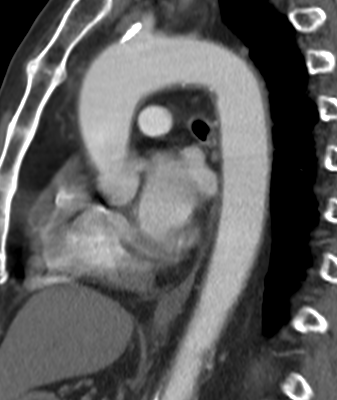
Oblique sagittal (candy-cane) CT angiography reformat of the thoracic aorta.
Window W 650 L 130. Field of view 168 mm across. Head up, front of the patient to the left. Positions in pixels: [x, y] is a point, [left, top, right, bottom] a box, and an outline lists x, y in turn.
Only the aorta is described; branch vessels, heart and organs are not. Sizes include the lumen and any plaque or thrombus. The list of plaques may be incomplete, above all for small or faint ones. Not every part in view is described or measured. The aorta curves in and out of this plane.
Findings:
Aorta from the ascending part to the diaphragm [78, 33, 271, 399]: not aneurysmal, dissected or narrowed, greatest width here about 28 mm. Non-calcified plaque or thrombus: outline [170, 372, 173, 373, 173, 379, 169, 381, 163, 397, 159, 399, 158, 393, 163, 392, 161, 390, 162, 381]; outline [210, 343, 215, 343, 216, 347, 212, 356, 206, 359, 208, 364, 201, 374, 203, 378, 196, 383, 198, 392, 191, 399, 186, 399, 191, 393, 194, 376, 201, 364, 199, 355, 209, 347]; outline [247, 63, 251, 63, 256, 68, 265, 84, 266, 95, 270, 101, 267, 116, 270, 119, 269, 125, 264, 124, 259, 89, 256, 79, 246, 67].
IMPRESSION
No aneurysm, dissection or stenosis here. Atherosclerosis, with non-calcified plaque or thrombus.